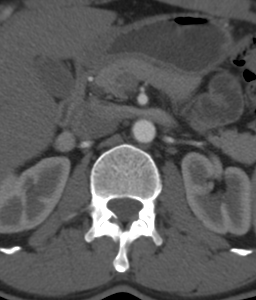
Transverse CT angiogram image through the abdomen.
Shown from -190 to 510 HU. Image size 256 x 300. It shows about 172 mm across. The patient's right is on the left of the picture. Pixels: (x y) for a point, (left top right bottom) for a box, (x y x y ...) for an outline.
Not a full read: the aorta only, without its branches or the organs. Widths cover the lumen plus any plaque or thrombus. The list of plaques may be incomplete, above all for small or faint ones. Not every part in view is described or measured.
Aorta:
Abdominal aorta (130 118 156 142): single lumen, without aneurysm or stenosis, 19 x 17 mm. Lumen: outline (140 120 149 121 154 128 153 137 148 141 140 141 134 134 134 125).
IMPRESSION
No aneurysm, dissection or stenosis here.